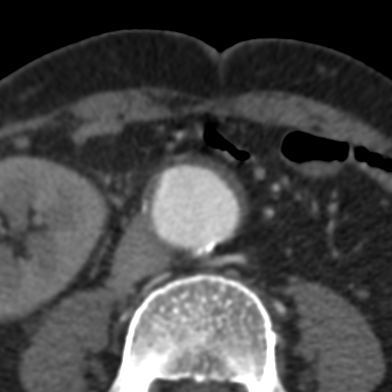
Transverse CT angiogram image through the abdomen.
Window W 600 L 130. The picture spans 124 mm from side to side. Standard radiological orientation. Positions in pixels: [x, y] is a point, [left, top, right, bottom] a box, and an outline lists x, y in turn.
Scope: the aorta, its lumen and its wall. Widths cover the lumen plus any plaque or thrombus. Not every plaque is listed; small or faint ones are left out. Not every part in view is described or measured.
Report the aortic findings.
Abdominal aorta [138, 162, 241, 254]: aneurysm, 32 x 28 mm. Patent lumen: [193, 205], near 280 HU. Non-calcified plaque or thrombus: [149, 197], on the right side; outline [203, 162, 224, 168, 235, 179, 241, 198, 236, 199, 215, 173, 202, 167], along the left anterior wall. Wall calcification: [209, 247], along the posterior wall.